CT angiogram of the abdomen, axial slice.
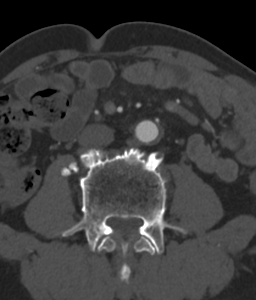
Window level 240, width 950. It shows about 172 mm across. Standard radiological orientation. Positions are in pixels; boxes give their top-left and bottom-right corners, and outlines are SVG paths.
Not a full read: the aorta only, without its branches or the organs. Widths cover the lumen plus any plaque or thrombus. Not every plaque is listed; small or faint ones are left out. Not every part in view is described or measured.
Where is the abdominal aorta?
Outline M143 121H153L160 128V137L153 144H142L135 137V129L137 125Z.
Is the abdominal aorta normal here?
Not aneurysmal, dissected or narrowed.
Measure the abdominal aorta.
Diameter about 17 mm.
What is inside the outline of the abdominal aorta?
Contrast-filled lumen: outline M143 121H150L157 128V135L147 142L140 140L135 130L138 124Z.